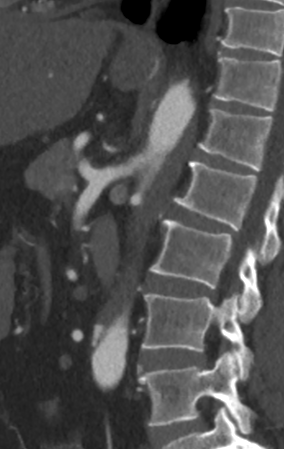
Sagittal CT angiogram reformat of the abdominal aorta.
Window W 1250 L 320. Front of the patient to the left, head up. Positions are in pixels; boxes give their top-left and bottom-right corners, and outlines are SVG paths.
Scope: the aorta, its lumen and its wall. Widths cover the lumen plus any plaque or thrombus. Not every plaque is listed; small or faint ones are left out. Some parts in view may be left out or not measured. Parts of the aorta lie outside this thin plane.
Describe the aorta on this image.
Abdominal aorta: outline M183 81L194 102L187 124L194 131L192 143L166 202L139 240L138 278L127 297L125 336L109 335L114 325L98 321L131 272L136 244L131 236L137 231L131 197L141 175L132 163L144 152L160 101Z
- finding: dissection, with two lumens
- true lumen: outline M183 81L186 82L190 98L194 102V111L189 122L174 146L166 152L156 170L151 169L147 162L141 167H133L134 158L143 153L149 145L150 125L160 101L172 86Z
- false lumen: (x=118, y=306); (x=157, y=190)
Abdominal aorta: x1=91 y1=334 x2=126 y2=386
- finding: no aneurysm, dissection or stenosis